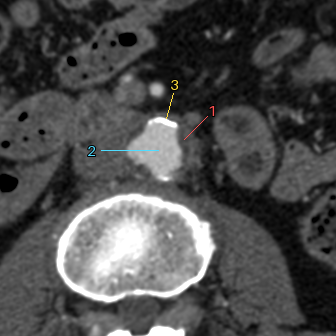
CT angiography of the abdomen, axial slice.
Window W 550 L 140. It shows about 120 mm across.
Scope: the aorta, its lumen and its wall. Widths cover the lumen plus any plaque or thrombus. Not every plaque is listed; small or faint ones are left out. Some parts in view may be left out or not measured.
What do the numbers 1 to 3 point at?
1. Non-calcified wall material in the abdominal aorta.
2. Contrast-filled lumen of the abdominal aorta.
3. Calcified plaque in the abdominal aorta.
Wall thickening (plaque or thrombus) of the abdominal aorta. Aortic wall calcification.